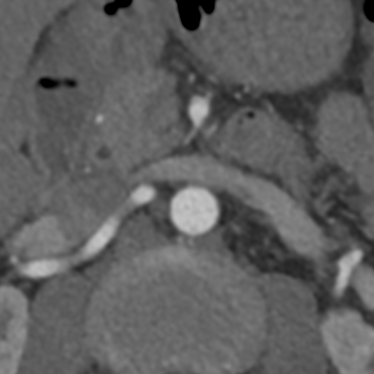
CT angiography of the abdomen, axial slice.
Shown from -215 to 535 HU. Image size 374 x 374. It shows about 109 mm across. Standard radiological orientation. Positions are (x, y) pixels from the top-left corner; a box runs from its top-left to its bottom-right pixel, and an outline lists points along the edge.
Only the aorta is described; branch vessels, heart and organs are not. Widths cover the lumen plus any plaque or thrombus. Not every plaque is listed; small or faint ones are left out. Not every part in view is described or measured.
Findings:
Abdominal aorta (171, 188)-(216, 233): unremarkable, 14 x 13 mm. Patent lumen: about 330 HU.
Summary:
Normal aorta here.